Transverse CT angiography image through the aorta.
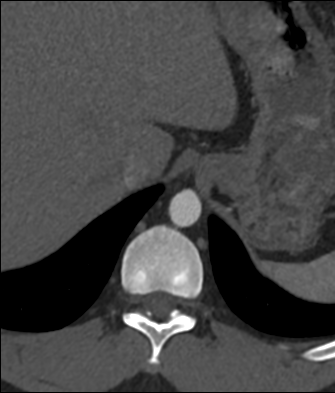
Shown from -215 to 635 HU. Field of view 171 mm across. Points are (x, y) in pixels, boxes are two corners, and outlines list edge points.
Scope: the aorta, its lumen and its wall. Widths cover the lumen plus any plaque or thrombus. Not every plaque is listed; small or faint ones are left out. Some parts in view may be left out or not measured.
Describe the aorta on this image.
Aorta: outline (185, 190) (190, 190) (197, 197) (199, 213) (193, 222) (186, 226) (179, 226) (170, 215) (170, 203) (177, 194)
- finding: unremarkable
- size: 19 x 15 mm